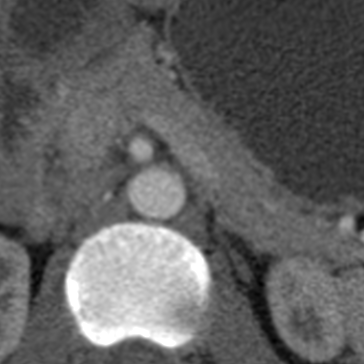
Transverse CT angiogram image through the abdomen.
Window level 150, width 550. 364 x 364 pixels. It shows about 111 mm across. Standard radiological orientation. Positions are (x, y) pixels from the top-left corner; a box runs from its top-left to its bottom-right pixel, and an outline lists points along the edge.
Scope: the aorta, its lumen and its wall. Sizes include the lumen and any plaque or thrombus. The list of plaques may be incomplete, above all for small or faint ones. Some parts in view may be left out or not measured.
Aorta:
Abdominal aorta (129, 168)-(183, 217): normal, diameter about 16 mm. Patent lumen: near 230 HU.
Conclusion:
Normal aorta here.